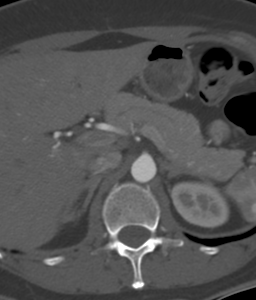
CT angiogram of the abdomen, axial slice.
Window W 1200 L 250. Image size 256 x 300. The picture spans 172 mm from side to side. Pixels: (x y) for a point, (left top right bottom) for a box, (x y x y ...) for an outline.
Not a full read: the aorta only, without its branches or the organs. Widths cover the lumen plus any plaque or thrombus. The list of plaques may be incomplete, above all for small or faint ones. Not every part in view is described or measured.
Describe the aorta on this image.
Abdominal aorta outline (142 154 148 154 155 164 155 173 147 181 137 180 131 172 132 164): unremarkable, 19 x 16 mm. Contrast-filled lumen: about 470 HU.